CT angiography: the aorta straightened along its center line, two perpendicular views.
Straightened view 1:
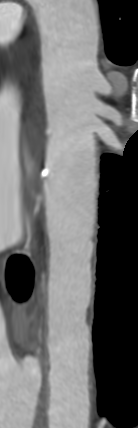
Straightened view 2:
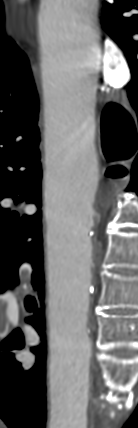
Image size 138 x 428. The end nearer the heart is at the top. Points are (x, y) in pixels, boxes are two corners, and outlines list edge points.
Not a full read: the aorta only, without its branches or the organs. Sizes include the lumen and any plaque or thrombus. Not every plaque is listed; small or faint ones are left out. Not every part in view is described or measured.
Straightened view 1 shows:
Aorta from the ascending part to the descending thoracic part (24, 0)-(104, 427): no aneurysm, dissection or stenosis. Non-calcified wall material: (47, 267); (89, 316); (92, 263). Calcified plaque: (44, 172).
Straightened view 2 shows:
Aorta from the ascending part to the descending thoracic part (39, 0)-(103, 427): single lumen, without aneurysm or stenosis. Non-calcified wall material: (45, 261); (47, 309). Calcified plaque: (91, 233); (91, 289).
Impression:
No aneurysm, dissection or stenosis here. Atherosclerosis, with calcified and non-calcified wall material.